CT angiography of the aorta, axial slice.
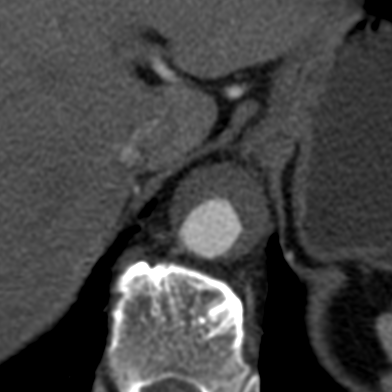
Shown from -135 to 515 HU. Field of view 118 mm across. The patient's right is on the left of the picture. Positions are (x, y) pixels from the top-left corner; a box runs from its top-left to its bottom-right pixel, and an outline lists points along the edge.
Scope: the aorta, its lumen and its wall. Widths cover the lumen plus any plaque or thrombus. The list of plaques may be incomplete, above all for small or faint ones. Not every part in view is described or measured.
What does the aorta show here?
Aorta (171, 160)-(268, 257): non-enhancing thickening of the wall that narrows the lumen, measuring 30 by 30 mm. Patent lumen: outline (216, 199) (230, 205) (241, 230) (223, 253) (208, 257) (190, 248) (180, 230) (197, 207), on the right posterior side, taking 30% of the vessel's area. Wall thickening: (226, 183), near 50 HU.